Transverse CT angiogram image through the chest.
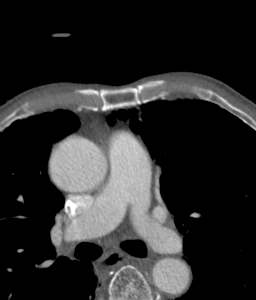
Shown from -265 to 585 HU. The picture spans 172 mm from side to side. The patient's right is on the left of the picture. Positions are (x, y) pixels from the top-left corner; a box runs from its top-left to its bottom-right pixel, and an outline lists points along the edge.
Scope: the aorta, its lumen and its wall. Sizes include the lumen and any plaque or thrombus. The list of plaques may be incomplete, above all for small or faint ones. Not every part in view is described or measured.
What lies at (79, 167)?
Contrast-filled lumen of the ascending aorta.
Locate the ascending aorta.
(50, 137)-(106, 191).
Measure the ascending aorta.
Diameter about 38 mm.
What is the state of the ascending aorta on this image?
Borderline calibre; not dissected or narrowed.
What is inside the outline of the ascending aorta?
Contrast-filled lumen: about 340 HU.
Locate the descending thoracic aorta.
(151, 254)-(193, 296).
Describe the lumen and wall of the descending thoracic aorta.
Contrast-filled lumen: outline (168, 258) (178, 260) (187, 269) (187, 281) (179, 292) (172, 293) (162, 290) (154, 281) (153, 270) (156, 264), about 300 HU. Non-calcified wall material: (188, 266), along the left wall.
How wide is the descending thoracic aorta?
Partly outside the picture.
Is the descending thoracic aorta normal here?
Single lumen, without aneurysm or stenosis.